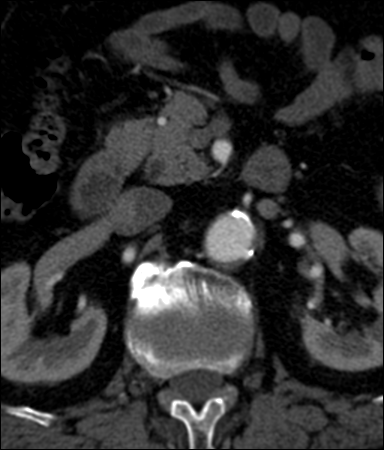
CT angiography of the abdomen, axial slice.
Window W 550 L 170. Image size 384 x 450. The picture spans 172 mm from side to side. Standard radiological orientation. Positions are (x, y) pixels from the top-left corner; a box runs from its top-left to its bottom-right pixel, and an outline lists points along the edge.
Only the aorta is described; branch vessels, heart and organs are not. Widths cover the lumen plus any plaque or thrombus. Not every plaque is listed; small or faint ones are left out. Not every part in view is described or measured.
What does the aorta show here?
Abdominal aorta outline (234, 210) (243, 210) (249, 216) (257, 233) (258, 245) (254, 257) (247, 264) (228, 269) (219, 266) (209, 257) (204, 239) (209, 226) (216, 219): single lumen, without aneurysm or stenosis, about 25 mm across. Lumen: outline (224, 216) (230, 216) (236, 221) (245, 221) (254, 228) (245, 255) (226, 261) (214, 258) (207, 249) (209, 231) (218, 219), about 260 HU. Non-calcified plaque or thrombus: outline (237, 258) (244, 259) (241, 267) (228, 269) (217, 264) (217, 261) (225, 263), on the posterior side; (255, 242), on the left side. Calcified plaque: (236, 213), on the anterior side; (251, 252), along the left posterior wall.